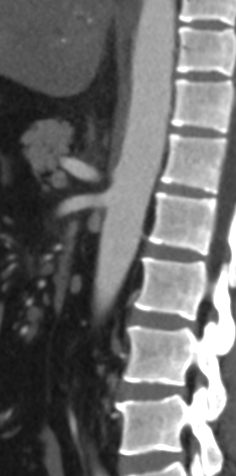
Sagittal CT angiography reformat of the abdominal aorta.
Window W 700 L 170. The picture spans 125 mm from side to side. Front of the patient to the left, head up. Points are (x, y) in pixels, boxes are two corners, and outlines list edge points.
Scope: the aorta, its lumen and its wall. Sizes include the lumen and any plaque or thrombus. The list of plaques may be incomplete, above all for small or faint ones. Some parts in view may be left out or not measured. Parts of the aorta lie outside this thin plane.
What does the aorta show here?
Aorta from the descending thoracic part to the abdominal part outline (146, 0) (172, 1) (169, 109) (157, 172) (145, 204) (134, 252) (113, 294) (107, 303) (102, 303) (98, 297) (98, 275) (103, 229) (108, 214) (104, 195) (113, 186) (114, 174) (123, 155) (132, 105) (133, 61): unremarkable, up to about 20 mm wide on this picture.